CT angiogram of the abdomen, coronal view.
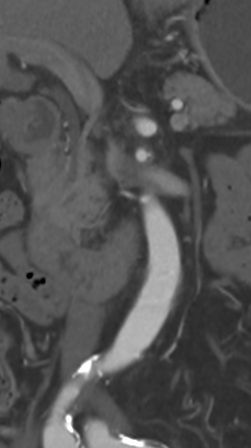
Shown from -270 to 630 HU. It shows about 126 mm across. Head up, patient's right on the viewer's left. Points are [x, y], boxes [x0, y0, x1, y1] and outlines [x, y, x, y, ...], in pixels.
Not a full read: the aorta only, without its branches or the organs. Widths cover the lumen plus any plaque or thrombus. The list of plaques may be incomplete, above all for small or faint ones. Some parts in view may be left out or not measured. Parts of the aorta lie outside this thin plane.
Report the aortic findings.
Abdominal aorta outline [145, 194, 151, 194, 171, 222, 179, 254, 179, 282, 163, 322, 140, 357, 112, 372, 104, 372, 101, 377, 92, 374, 89, 382, 84, 382, 76, 370, 91, 358, 103, 360, 112, 349, 148, 276]: not aneurysmal, dissected or narrowed, greatest width here about 17 mm. Wall calcification: [84, 367].